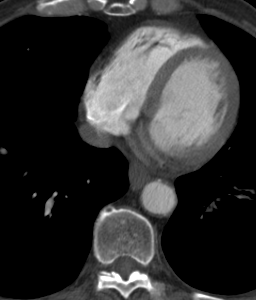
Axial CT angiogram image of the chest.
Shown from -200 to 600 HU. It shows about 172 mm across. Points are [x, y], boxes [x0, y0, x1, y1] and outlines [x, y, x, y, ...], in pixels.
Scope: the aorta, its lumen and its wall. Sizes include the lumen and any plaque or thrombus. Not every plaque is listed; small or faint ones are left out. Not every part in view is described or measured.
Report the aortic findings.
Descending aorta [140, 178, 176, 215]: not aneurysmal, dissected or narrowed, about 25 mm across. Lumen: outline [153, 182, 169, 187, 174, 195, 174, 203, 164, 214, 149, 210, 143, 203, 142, 195, 144, 189, 148, 184], near 300 HU. Non-calcified plaque or thrombus: [168, 183], on the left anterior side.